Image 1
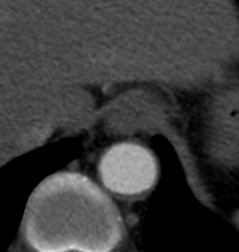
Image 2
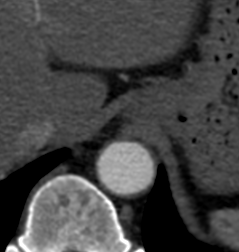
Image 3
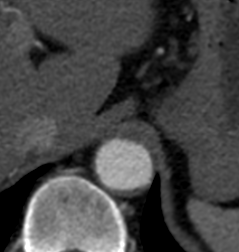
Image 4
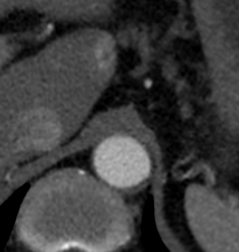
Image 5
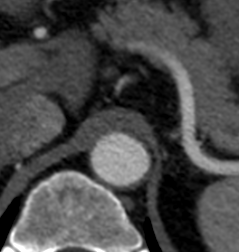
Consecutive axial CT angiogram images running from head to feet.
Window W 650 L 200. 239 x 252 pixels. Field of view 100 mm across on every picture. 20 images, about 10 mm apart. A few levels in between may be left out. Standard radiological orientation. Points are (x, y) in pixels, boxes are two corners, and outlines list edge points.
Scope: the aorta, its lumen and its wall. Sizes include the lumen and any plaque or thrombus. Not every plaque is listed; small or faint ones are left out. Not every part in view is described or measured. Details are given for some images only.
Image 5. Aorta outline (112, 133) (132, 138) (148, 156) (148, 177) (131, 190) (115, 188) (93, 167) (91, 153) (105, 136): no aneurysm, dissection or stenosis, measuring 26 by 22 mm. Non-calcified plaque or thrombus: (132, 186), on the posterior side.
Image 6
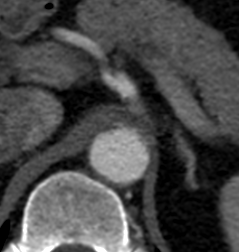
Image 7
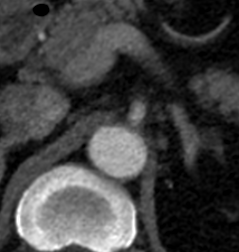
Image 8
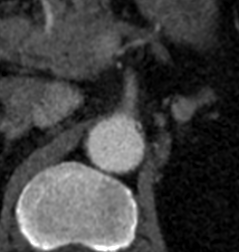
Image 7. Aorta outline (101, 127) (123, 128) (141, 139) (145, 146) (145, 160) (133, 179) (114, 179) (93, 161) (90, 143): single lumen, without aneurysm or stenosis, 25 x 21 mm.
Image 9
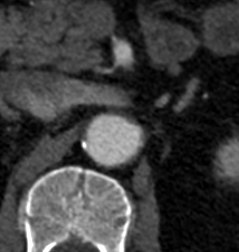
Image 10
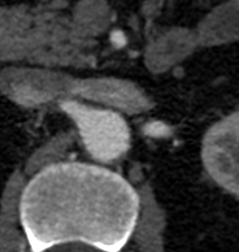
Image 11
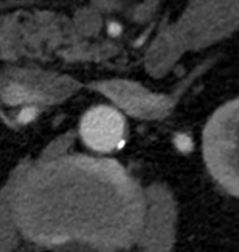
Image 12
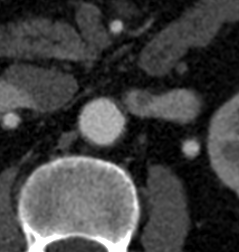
Image 10. Abdominal aorta outline (81, 109) (115, 112) (124, 121) (127, 129) (127, 154) (122, 161) (106, 163) (91, 154) (75, 120) (75, 115): no aneurysm, dissection or stenosis, about 19 mm wide, cut at a slant. Non-calcified plaque or thrombus: (121, 157), on the left posterior side.
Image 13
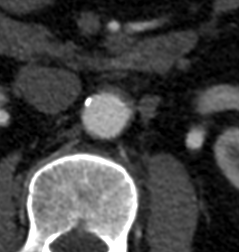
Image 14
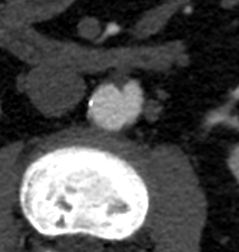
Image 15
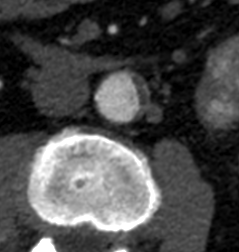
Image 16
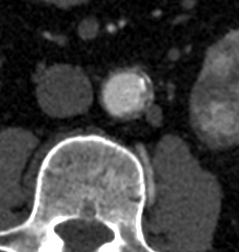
Image 14. Abdominal aorta outline (109, 77) (127, 77) (140, 90) (140, 110) (128, 123) (117, 129) (103, 129) (87, 112) (88, 98) (98, 84): no aneurysm, dissection or stenosis, measuring 24 by 21 mm. Lumen: (115, 107). Non-calcified plaque or thrombus: (118, 82), along the anterior wall. Wall calcification: (91, 103), along the right wall.
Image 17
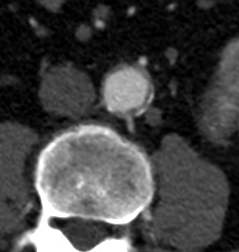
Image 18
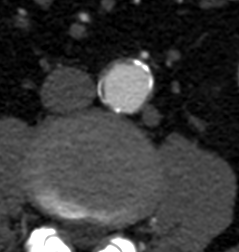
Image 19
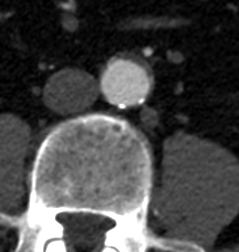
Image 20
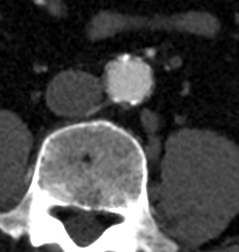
Image 19. Abdominal aorta outline (122, 50) (135, 50) (146, 56) (154, 72) (154, 86) (149, 99) (141, 105) (127, 108) (115, 105) (101, 87) (106, 58): not aneurysmal, dissected or narrowed, measuring 25 by 23 mm. Lumen: (126, 80). Non-calcified plaque or thrombus: (136, 58), along the left anterior wall. Wall calcification: (122, 106), on the posterior side; (141, 100), along the left posterior wall.
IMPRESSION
No aneurysm, dissection or stenosis on these images. Atherosclerosis, with calcified and non-calcified wall material.